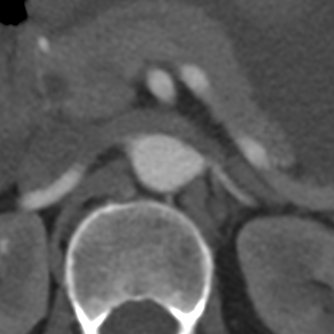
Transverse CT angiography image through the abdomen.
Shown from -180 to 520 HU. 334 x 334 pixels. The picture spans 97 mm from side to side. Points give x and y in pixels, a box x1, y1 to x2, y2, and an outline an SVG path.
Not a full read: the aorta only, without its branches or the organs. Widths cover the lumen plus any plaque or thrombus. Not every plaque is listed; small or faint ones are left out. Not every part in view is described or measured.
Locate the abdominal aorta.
x1=131 y1=136 x2=199 y2=190.
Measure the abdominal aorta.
Short axis about 15 mm (oblique cut).
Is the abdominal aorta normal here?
Unremarkable.
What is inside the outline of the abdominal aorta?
Lumen: near 270 HU.